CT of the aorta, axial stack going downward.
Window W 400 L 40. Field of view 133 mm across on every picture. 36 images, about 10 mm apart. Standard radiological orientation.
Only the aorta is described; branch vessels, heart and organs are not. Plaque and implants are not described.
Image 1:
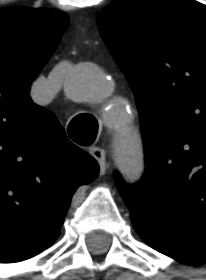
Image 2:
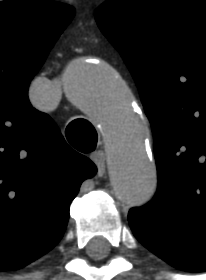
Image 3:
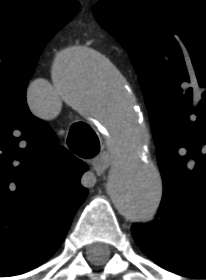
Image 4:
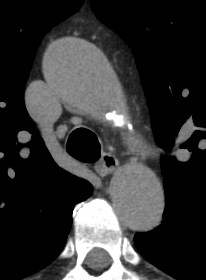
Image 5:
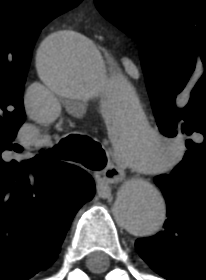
Images 1-5 pass through the ascending aorta, aortic arch and descending aorta.
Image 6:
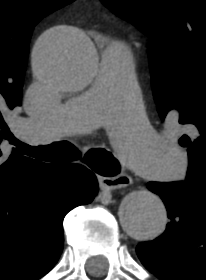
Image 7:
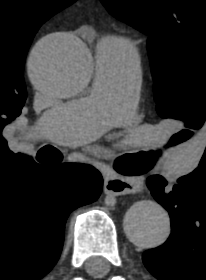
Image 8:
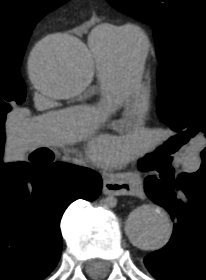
Images 6 to 8: ascending aorta and descending aorta.
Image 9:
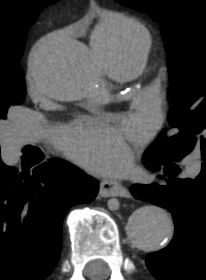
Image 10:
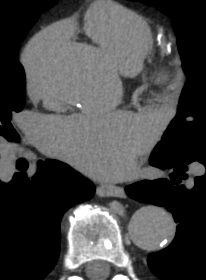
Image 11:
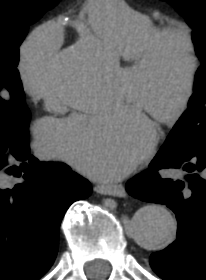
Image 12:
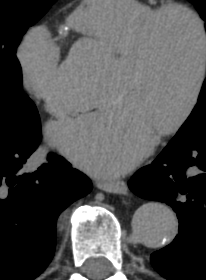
Images 9-12 pass through the ascending aorta and descending aorta.
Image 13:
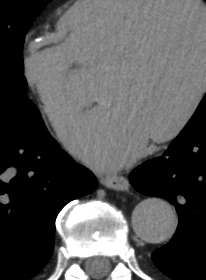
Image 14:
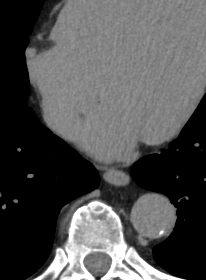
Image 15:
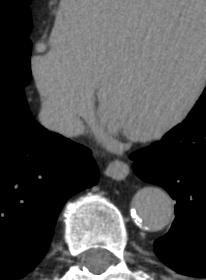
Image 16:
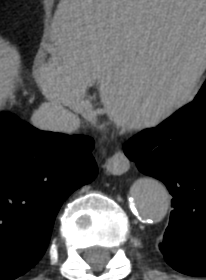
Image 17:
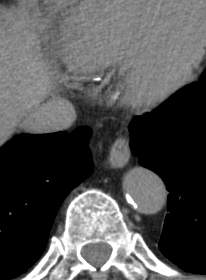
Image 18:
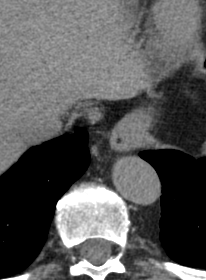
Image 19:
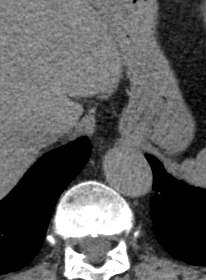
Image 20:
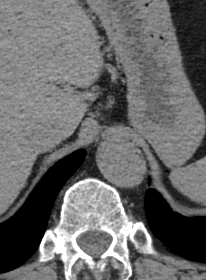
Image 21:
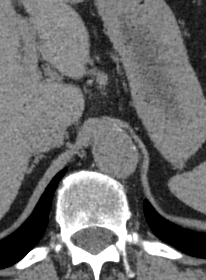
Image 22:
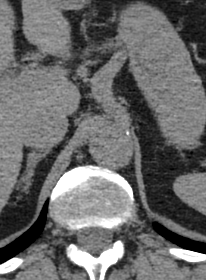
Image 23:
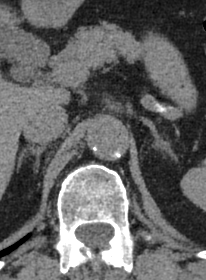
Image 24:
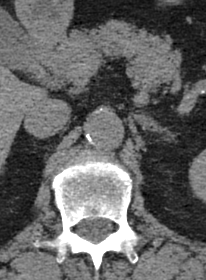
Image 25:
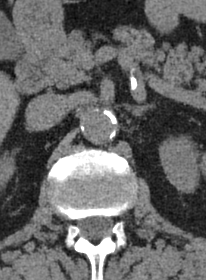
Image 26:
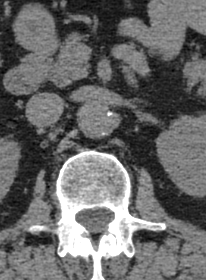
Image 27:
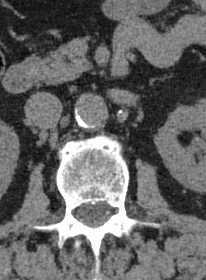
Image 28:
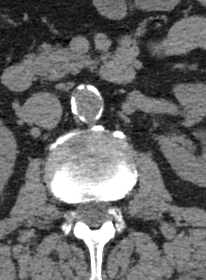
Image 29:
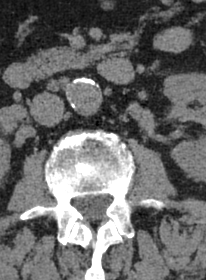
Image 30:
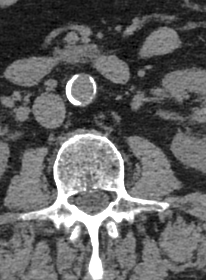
Images 26-30 pass through the abdominal aorta.
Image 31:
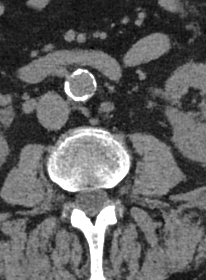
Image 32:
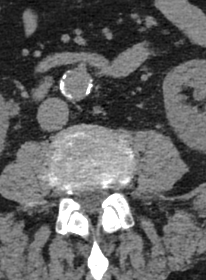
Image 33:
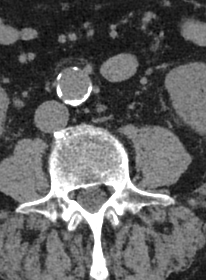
Images 31 to 33: abdominal aorta.
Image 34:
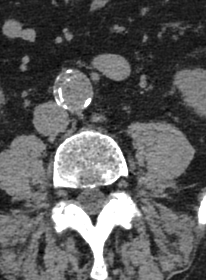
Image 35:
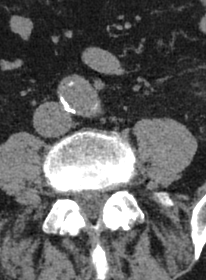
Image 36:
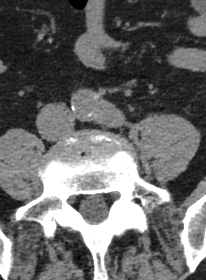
Images 34-36 pass through the abdominal aorta and aortic bifurcation.
Conclusion:
This is an unenhanced scan. Attenuation in the aorta is near 50 HU. No aortic aneurysm.